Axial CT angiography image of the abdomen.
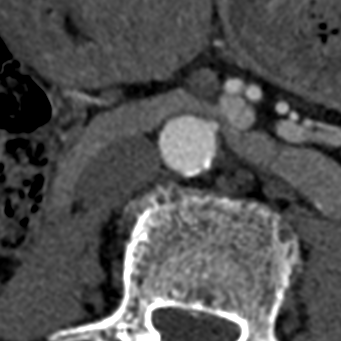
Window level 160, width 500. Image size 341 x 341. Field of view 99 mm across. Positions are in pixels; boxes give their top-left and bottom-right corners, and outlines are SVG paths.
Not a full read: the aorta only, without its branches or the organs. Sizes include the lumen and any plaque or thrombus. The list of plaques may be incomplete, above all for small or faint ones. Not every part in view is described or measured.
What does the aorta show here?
Abdominal aorta x1=160 y1=117 x2=212 y2=174: no aneurysm, dissection or stenosis, about 16 mm across. Wall calcification: (x=190, y=173), on the posterior side.